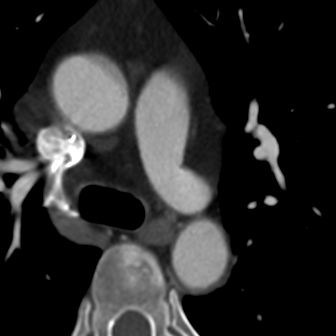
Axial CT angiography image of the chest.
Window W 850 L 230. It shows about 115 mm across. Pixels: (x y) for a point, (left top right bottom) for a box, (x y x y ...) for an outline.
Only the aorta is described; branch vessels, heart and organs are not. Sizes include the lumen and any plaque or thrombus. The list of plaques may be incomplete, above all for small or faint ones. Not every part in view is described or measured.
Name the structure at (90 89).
Patent lumen of the ascending aorta.
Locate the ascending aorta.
Outline (82 53 96 53 111 61 128 86 128 110 113 129 80 132 67 125 56 109 52 75 66 57).
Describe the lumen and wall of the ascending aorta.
Patent lumen: near 350 HU.
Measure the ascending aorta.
Diameter about 27 mm.
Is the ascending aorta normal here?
No aneurysm, dissection or stenosis.
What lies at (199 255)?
Patent lumen of the descending aorta.
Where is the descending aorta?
Outline (195 218 206 218 221 229 229 257 229 271 221 283 199 295 192 295 183 286 172 265 175 240).
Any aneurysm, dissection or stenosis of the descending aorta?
Not aneurysmal, dissected or narrowed.
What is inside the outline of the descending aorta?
Patent lumen: about 320 HU.
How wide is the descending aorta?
About 20 mm wide, cut at a slant.